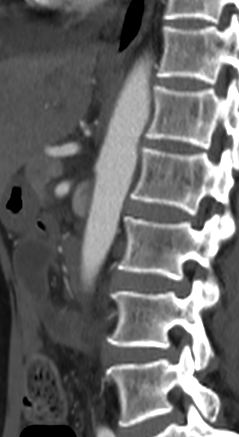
CT angiogram of the abdomen, sagittal view.
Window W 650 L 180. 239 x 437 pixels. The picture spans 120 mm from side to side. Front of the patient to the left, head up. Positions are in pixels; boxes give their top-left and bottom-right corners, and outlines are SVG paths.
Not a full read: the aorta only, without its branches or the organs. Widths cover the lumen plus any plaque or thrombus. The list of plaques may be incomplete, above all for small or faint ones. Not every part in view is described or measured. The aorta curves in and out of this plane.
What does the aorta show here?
Aorta from the diaphragm to the abdominal part: outline M138 69H143L145 75L147 103L143 126L134 144L133 169L118 209V218L112 238L94 272L86 273L84 244L99 177L96 167L103 146L107 142L105 140L123 91L134 71Z
- finding: normal
- size: greatest width here about 18 mm